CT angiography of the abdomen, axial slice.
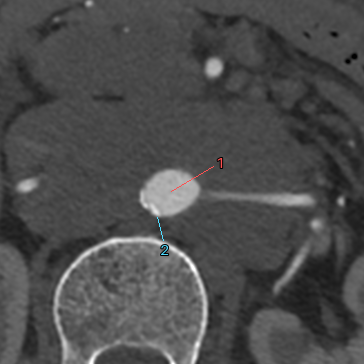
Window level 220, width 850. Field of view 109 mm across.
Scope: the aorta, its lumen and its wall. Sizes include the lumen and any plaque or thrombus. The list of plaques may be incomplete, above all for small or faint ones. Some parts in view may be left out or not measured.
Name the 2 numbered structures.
1. Patent lumen of the abdominal aorta.
2. Calcified plaque in the abdominal aorta.
No aneurysm, dissection or stenosis here. Atherosclerosis, with calcified plaque.